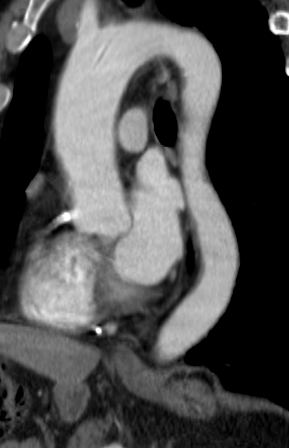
Oblique sagittal (candy-cane) CT angiography reformat of the thoracic aorta.
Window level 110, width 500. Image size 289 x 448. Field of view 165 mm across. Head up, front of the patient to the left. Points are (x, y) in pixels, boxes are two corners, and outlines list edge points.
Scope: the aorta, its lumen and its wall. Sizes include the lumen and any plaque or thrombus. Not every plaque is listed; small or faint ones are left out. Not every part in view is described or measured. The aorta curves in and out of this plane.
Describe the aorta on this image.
Aorta from the ascending part to the descending thoracic part: (55, 22)-(237, 356)
- finding: slightly wide in the ascending part (borderline), with no dissection or stenosis
- size: up to about 35 mm wide on this picture
- non-calcified wall material: outline (198, 274) (204, 274) (200, 283) (192, 295) (182, 301) (193, 286), near 50 HU